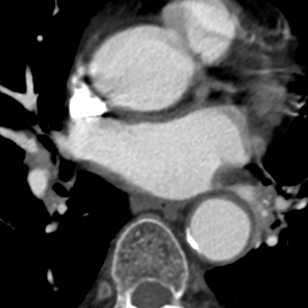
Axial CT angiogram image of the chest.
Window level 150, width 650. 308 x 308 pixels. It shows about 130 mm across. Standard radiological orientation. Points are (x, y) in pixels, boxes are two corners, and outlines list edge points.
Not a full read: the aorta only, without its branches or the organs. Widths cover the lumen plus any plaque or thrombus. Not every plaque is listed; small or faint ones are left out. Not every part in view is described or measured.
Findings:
Proximal ascending aorta (153, 44): no dissection or stenosis seen.
Descending thoracic aorta (185, 200)-(247, 259): no aneurysm, dissection or stenosis, about 26 mm across. Contrast-filled lumen: about 320 HU. Calcified plaque: (193, 244), along the right posterior wall.
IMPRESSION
No aneurysm, dissection or stenosis here. Atherosclerosis, with calcified plaque.